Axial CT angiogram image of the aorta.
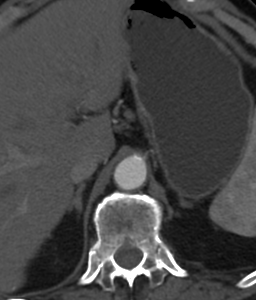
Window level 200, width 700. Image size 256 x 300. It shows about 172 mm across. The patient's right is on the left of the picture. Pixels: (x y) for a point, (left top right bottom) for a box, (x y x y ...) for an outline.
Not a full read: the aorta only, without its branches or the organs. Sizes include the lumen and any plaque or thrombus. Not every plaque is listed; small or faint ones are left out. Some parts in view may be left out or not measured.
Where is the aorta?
(115 155 145 188).
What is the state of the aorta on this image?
Not aneurysmal, dissected or narrowed.
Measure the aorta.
24 x 20 mm.
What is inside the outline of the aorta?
Lumen: about 280 HU.